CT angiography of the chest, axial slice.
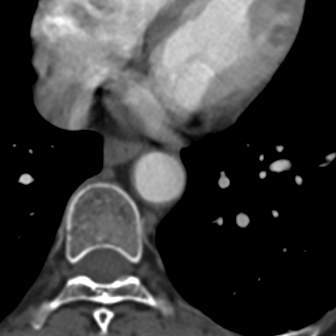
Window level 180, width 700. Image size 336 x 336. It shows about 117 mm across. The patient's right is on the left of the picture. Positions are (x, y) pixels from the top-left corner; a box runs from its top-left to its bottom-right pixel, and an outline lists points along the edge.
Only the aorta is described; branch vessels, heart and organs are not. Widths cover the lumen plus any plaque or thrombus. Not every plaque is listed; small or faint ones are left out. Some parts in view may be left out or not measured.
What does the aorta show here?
Descending aorta outline (150, 151) (173, 155) (181, 165) (183, 186) (179, 194) (167, 202) (150, 202) (134, 186) (134, 165): single lumen, without aneurysm or stenosis, about 18 mm across. Patent lumen: about 320 HU.